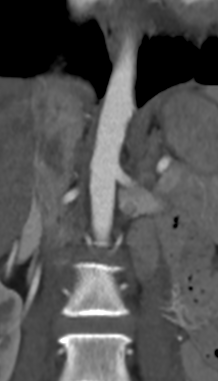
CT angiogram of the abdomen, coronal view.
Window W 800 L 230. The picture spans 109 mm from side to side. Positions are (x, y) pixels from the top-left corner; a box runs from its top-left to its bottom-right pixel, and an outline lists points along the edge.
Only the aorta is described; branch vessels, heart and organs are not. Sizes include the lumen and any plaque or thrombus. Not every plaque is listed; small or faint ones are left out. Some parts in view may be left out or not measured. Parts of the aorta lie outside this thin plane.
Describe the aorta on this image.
Aorta from the diaphragm to the abdominal part outline (124, 52) (132, 53) (130, 95) (133, 105) (117, 157) (117, 163) (124, 178) (114, 183) (112, 218) (108, 233) (106, 239) (99, 239) (93, 224) (90, 188) (91, 163) (107, 90): unremarkable, up to about 14 mm wide on this picture.